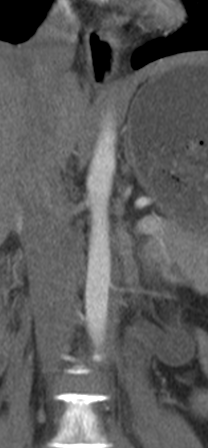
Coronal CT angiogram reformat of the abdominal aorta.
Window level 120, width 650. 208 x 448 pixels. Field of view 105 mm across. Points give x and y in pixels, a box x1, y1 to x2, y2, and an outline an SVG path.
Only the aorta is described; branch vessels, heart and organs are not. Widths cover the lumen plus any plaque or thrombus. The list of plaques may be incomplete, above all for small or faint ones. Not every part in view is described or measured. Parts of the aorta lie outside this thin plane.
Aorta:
Abdominal aorta x1=85 y1=119 x2=115 y2=354: single lumen, without aneurysm or stenosis, cut off-center by this plane.
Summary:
No aneurysm, dissection or stenosis here.